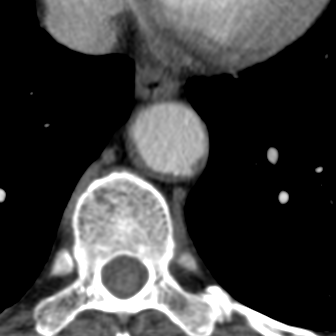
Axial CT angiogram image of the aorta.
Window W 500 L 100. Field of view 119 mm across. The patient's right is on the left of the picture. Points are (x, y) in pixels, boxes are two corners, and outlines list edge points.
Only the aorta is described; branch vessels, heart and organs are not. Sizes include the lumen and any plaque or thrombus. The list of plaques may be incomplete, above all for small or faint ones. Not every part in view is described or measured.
Aorta:
Aorta outline (158, 104) (177, 104) (187, 108) (204, 129) (202, 164) (177, 181) (162, 181) (148, 175) (131, 158) (127, 148) (127, 130) (131, 122) (145, 108): no aneurysm, dissection or stenosis, about 28 mm across. Lumen: (169, 137), near 190 HU. Non-calcified wall material: (139, 159), on the right posterior side, near 20 HU.
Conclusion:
No aneurysm, dissection or stenosis here. Non-calcified plaque or thrombus.